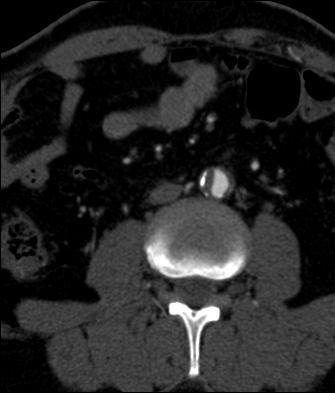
Axial CT angiogram image of the abdomen.
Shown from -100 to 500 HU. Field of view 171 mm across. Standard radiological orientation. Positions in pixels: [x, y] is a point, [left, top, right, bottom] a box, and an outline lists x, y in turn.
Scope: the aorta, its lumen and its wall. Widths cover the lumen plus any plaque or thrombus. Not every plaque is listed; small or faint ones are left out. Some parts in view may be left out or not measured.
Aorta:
Abdominal aorta [199, 166, 233, 198]: luminal narrowing, diameter about 17 mm. Contrast-filled lumen: [220, 184], taking 30% of the vessel's area. Non-calcified plaque or thrombus: [210, 180], on the right side; [229, 176], along the left wall. Wall calcification: [202, 181], on the right side.
Impression:
Stenosis of the abdominal aorta. Aortic wall calcification.